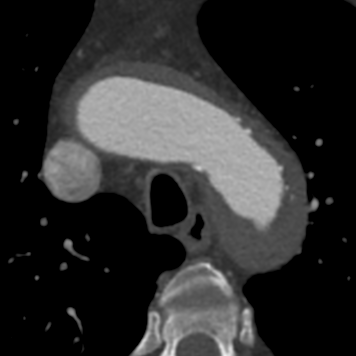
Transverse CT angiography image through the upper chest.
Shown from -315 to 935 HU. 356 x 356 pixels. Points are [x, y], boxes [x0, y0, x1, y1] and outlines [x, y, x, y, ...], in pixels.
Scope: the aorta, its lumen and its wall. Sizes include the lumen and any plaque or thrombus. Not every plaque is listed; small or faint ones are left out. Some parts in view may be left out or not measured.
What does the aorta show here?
Aortic arch outline [121, 63, 160, 65, 206, 86, 255, 121, 294, 160, 303, 178, 308, 211, 299, 248, 289, 258, 255, 271, 238, 264, 212, 222, 203, 176, 190, 163, 107, 152, 70, 133, 63, 105, 72, 87, 102, 68]: dissection. True lumen: outline [110, 77, 130, 77, 176, 88, 237, 118, 244, 133, 271, 155, 275, 167, 282, 168, 283, 192, 273, 218, 259, 228, 252, 218, 236, 214, 218, 191, 217, 181, 197, 161, 142, 159, 108, 152, 88, 140, 77, 124, 79, 101, 93, 84], near 510 HU. False lumen: [258, 247], about 60 HU. Calcified plaque: [199, 167].